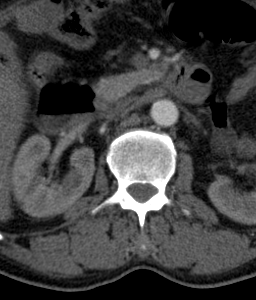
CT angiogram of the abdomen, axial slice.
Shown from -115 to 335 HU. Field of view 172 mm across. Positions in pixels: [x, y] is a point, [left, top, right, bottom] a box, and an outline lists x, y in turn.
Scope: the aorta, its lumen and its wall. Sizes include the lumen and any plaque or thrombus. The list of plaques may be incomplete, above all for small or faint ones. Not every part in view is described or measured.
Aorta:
Abdominal aorta outline [155, 101, 167, 101, 174, 106, 176, 109, 176, 118, 172, 123, 160, 124, 155, 120, 152, 116, 152, 105]: single lumen, without aneurysm or stenosis, measuring 18 by 16 mm.
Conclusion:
No aneurysm, dissection or stenosis here.